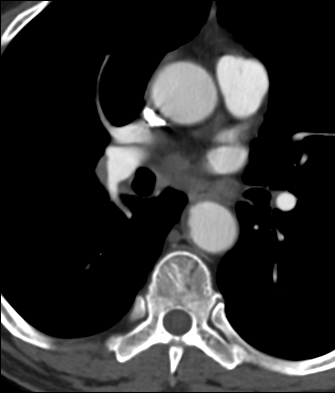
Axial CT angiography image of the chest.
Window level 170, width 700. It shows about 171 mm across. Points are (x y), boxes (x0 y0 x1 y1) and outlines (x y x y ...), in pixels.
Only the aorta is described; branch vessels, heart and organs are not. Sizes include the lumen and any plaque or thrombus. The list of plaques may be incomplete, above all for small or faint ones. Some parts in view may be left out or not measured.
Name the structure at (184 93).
Contrast-filled lumen of the ascending aorta.
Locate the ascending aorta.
(151 63 215 123).
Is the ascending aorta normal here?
Single lumen, without aneurysm or stenosis.
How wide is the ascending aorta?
About 32 mm across.
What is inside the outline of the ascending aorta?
Contrast-filled lumen: near 320 HU.
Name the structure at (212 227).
Contrast-filled lumen of the descending aorta.
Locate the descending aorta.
(182 202 235 251).
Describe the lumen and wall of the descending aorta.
Contrast-filled lumen: about 320 HU. Non-calcified plaque or thrombus: (186 227), on the right side, about 40 HU.
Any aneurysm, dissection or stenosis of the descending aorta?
Single lumen, without aneurysm or stenosis.
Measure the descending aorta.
28 x 24 mm.